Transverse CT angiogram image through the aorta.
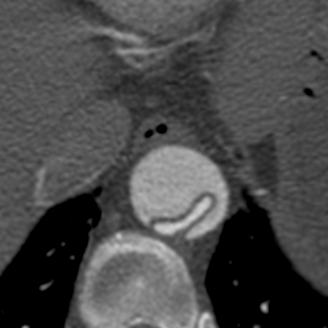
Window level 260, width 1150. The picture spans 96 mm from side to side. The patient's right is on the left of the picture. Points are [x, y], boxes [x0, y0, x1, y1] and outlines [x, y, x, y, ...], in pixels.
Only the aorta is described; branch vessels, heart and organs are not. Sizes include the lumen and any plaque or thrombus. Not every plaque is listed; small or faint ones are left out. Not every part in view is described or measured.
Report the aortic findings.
Aorta: outline [159, 145, 190, 147, 220, 170, 227, 184, 227, 210, 211, 231, 197, 238, 160, 236, 136, 217, 129, 198, 132, 170]
- finding: dissection, with two lumens
- size: measuring 30 by 27 mm
- true lumen: outline [211, 193, 216, 196, 216, 203, 190, 229, 160, 236, 152, 228, 157, 221, 178, 221, 194, 202], on the posterior side
- false lumen: [168, 180], around most of the circumference, about 390 HU